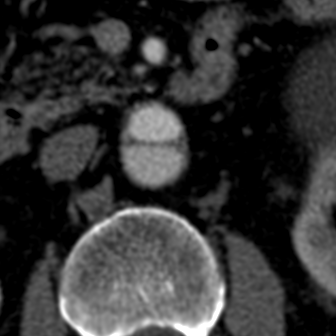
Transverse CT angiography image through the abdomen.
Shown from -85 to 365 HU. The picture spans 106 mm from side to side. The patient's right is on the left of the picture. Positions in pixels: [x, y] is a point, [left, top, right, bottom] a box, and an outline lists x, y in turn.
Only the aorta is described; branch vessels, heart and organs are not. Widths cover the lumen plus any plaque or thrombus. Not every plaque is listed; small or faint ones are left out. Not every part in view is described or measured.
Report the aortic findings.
Abdominal aorta: outline [140, 108, 168, 112, 186, 136, 186, 161, 174, 175, 160, 183, 144, 183, 125, 162, 125, 135, 131, 117]
- finding: dissected, with a true and a false lumen
- size: 24 x 20 mm
- true lumen: outline [144, 109, 155, 114, 168, 112, 177, 121, 173, 127, 177, 136, 165, 141, 135, 138, 129, 132, 131, 117], on the anterior side, near 210 HU
- false lumen: [153, 165], on the posterior side, about 170 HU
- non-calcified wall material: [130, 141], on the right side; [180, 145], on the left side